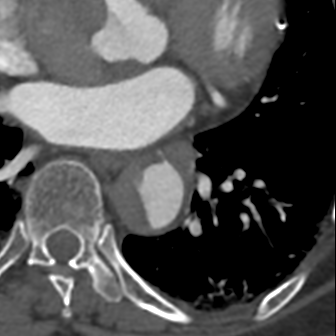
Axial CT angiography image of the chest.
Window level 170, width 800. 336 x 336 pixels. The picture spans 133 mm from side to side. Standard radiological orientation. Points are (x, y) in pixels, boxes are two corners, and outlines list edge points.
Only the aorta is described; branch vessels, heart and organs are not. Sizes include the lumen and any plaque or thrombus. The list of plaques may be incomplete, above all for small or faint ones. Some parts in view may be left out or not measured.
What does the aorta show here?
Descending thoracic aorta: (119, 161)-(184, 228)
- finding: dissection, with two lumens
- size: about 27 mm across
- true lumen: outline (167, 161) (179, 176) (183, 193) (174, 217) (162, 228) (154, 228) (139, 189) (145, 171) (150, 166), on the left side, about 320 HU
- false lumen: outline (141, 161) (155, 162) (144, 171) (138, 189) (147, 210) (145, 221) (148, 226) (131, 221) (119, 204) (119, 183) (124, 173), on the right side, about 80 HU